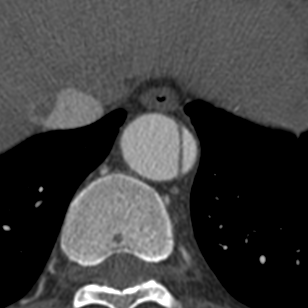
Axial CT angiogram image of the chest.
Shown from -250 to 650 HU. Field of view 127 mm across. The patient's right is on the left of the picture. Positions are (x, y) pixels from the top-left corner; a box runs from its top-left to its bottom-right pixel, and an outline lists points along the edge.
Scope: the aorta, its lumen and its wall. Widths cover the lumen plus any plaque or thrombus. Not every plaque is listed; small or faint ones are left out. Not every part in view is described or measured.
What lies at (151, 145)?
False lumen of the descending thoracic aorta.
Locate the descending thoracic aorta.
Outline (149, 114) (169, 118) (192, 136) (195, 144) (194, 161) (186, 171) (180, 171) (168, 179) (153, 179) (138, 173) (125, 160) (122, 148) (125, 130) (137, 118).
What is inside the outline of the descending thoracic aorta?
True lumen: outline (184, 129) (192, 136) (195, 144) (194, 161) (186, 171) (182, 171), along the left wall, about 340 HU. False lumen: (151, 145), near 320 HU.
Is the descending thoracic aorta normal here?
Dissection.
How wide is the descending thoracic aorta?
31 x 26 mm.